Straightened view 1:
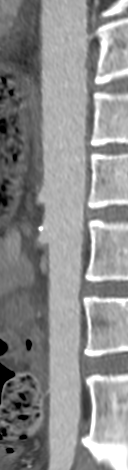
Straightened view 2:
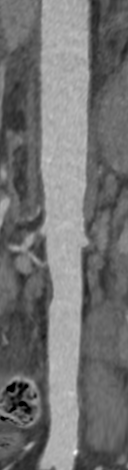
CT angiography: the aorta straightened along its center line, two perpendicular views.
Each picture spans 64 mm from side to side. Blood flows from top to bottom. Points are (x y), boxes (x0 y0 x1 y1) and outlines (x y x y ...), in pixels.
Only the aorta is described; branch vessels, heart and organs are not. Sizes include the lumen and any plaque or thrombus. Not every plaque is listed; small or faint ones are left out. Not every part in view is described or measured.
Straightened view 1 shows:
Aorta from the descending thoracic part to the abdominal part: (40 0 88 469)
- finding: no aneurysm, dissection or stenosis
- size: greatest width here about 22 mm
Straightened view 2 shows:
Aorta from the descending thoracic part to the abdominal part: (41 0 88 469)
- finding: not aneurysmal, dissected or narrowed
- size: greatest width here about 23 mm
- non-calcified wall material: (51 291)
- wall calcification: (74 452)
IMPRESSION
No aneurysm, dissection or stenosis here. Atherosclerosis, with calcified and non-calcified wall material.